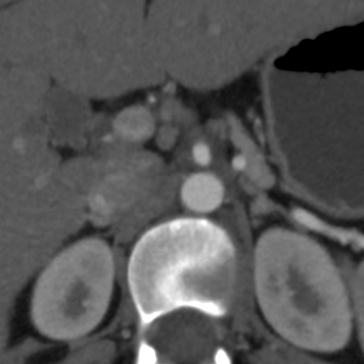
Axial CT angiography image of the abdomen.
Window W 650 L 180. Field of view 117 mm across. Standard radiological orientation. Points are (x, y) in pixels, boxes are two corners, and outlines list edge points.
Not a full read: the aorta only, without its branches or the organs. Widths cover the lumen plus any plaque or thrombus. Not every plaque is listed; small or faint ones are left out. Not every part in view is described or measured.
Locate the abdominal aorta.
Outline (193, 176) (213, 176) (219, 182) (221, 199) (214, 208) (195, 210) (183, 200) (183, 186).
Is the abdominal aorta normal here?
No aneurysm, dissection or stenosis.
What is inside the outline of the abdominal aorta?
Patent lumen: near 270 HU.
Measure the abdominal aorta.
13 x 11 mm.